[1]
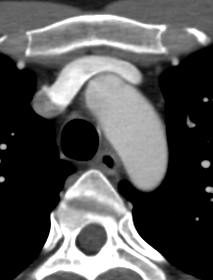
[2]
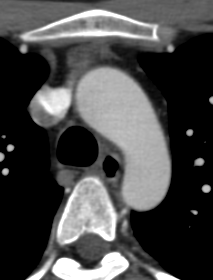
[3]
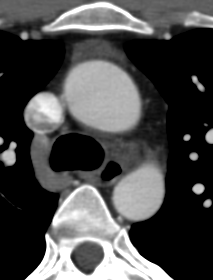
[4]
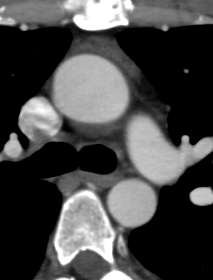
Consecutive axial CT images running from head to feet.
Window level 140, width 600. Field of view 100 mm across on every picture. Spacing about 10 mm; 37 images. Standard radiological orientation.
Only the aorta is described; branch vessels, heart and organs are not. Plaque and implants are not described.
Images 1-4 pass through the ascending aorta, aortic arch and descending thoracic aorta.
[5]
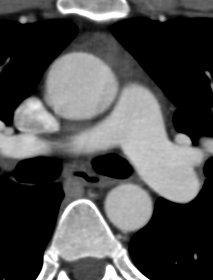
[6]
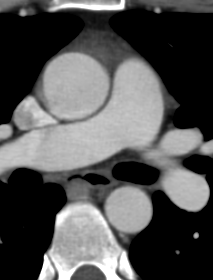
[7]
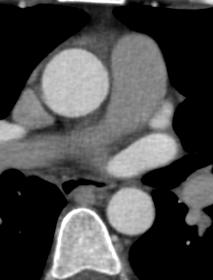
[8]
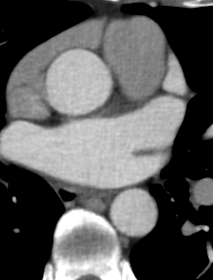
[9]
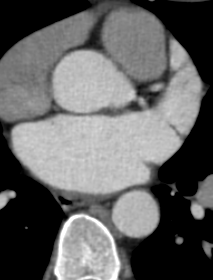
Images 5-9 pass through the ascending aorta and descending thoracic aorta.
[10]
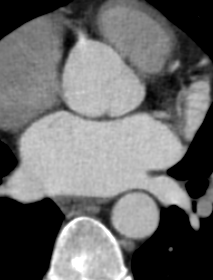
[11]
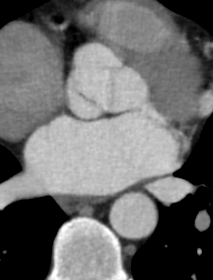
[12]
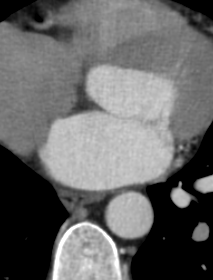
Images 10 to 12: proximal ascending aorta and descending thoracic aorta.
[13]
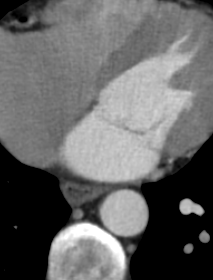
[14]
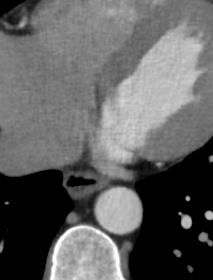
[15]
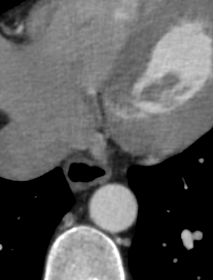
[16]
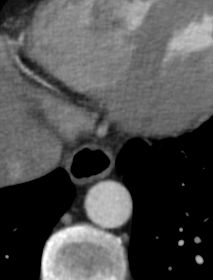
Images 13 to 16: descending thoracic aorta.
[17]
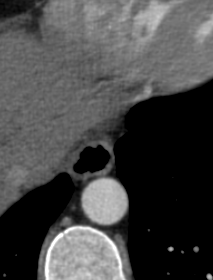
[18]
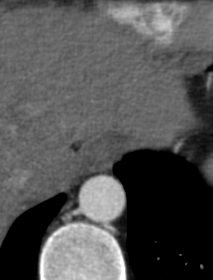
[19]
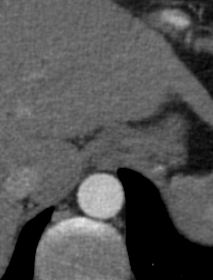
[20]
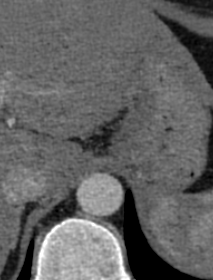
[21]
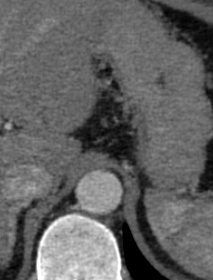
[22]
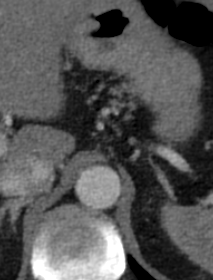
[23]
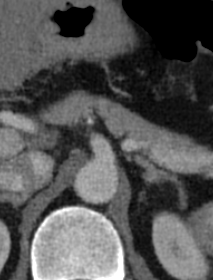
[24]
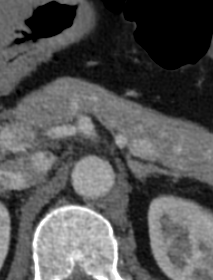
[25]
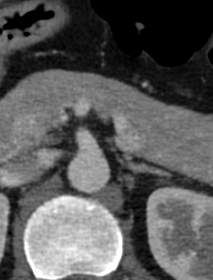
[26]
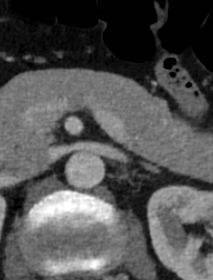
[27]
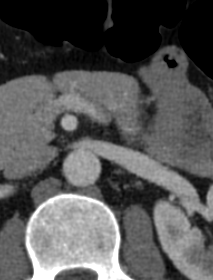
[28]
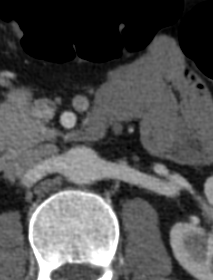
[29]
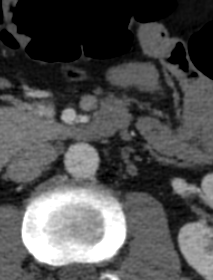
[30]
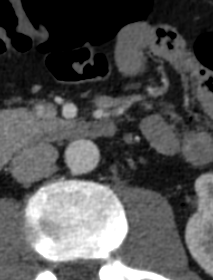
Images 27 to 30: abdominal aorta.
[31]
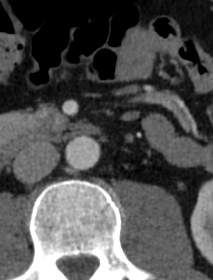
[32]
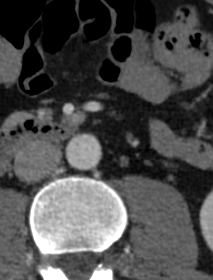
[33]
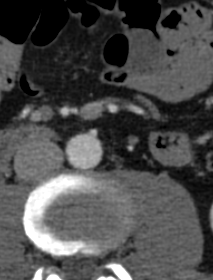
Images 31 to 33: abdominal aorta.
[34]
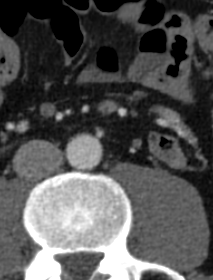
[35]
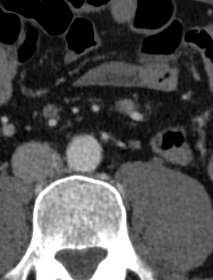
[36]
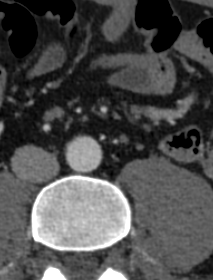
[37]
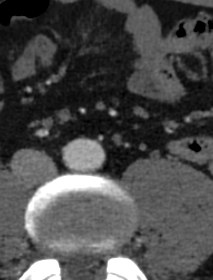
Images 34 to 37: abdominal aorta and aortic bifurcation.
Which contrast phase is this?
Contrast-enhanced, arterial phase. Attenuation in the aorta is near 250 HU.
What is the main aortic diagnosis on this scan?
Normal aorta of an adult under 30.